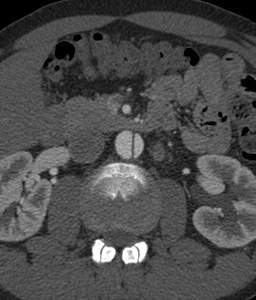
Transverse CT angiography image through the abdomen.
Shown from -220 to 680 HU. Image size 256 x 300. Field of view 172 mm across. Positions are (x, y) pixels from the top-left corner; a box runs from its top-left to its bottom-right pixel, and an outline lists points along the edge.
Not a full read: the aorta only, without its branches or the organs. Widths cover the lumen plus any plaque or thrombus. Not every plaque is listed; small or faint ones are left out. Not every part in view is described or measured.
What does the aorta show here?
Abdominal aorta: outline (124, 131) (136, 134) (142, 141) (142, 148) (136, 156) (124, 158) (117, 152) (116, 139)
- finding: dissected, with a true and a false lumen
- size: diameter about 18 mm
- true lumen: (138, 142), on the left side
- false lumen: (125, 145), along the right wall, near 340 HU